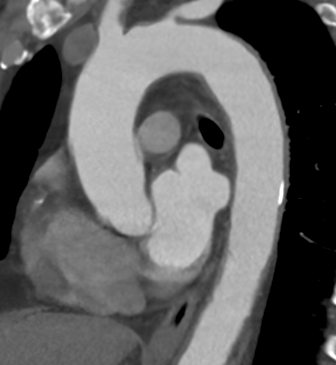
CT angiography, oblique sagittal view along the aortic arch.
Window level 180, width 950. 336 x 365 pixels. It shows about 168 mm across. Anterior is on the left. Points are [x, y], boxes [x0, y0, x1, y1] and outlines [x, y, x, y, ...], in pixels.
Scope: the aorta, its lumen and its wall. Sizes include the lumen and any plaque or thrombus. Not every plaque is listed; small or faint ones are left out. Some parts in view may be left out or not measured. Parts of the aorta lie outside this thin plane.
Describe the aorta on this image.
Aorta from the ascending part to the descending thoracic part outline [168, 24, 206, 26, 243, 45, 270, 84, 282, 134, 284, 195, 272, 247, 223, 364, 178, 364, 222, 277, 238, 169, 230, 117, 204, 76, 163, 74, 137, 105, 132, 132, 148, 202, 91, 202, 69, 145, 75, 88, 99, 37]: single lumen, without aneurysm or stenosis, greatest width here about 33 mm. Wall calcification: [281, 192].